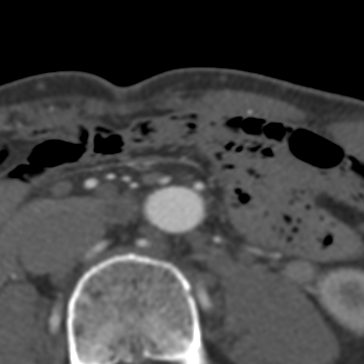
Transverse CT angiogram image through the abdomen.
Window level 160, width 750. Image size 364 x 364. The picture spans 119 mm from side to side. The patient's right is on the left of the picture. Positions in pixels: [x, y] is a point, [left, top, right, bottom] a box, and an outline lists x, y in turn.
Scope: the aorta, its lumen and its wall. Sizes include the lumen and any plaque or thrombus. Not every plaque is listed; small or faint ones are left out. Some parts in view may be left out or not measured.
Aorta:
Abdominal aorta [148, 189, 200, 229]: no aneurysm, dissection or stenosis, short axis about 13 mm (oblique cut).
IMPRESSION
No aneurysm, dissection or stenosis here.